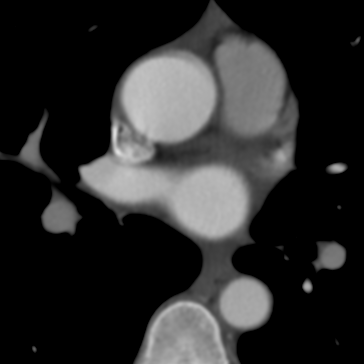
CT angiography of the chest, axial slice.
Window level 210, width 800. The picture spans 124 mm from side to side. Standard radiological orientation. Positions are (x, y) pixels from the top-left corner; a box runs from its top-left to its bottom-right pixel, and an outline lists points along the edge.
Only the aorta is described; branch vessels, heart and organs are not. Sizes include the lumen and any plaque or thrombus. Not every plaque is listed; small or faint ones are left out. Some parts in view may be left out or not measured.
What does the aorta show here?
Proximal ascending aorta (124, 58)-(214, 140): no aneurysm, dissection or stenosis, about 30 mm across.
Descending aorta (219, 279)-(269, 327): unremarkable, 17 x 17 mm. Patent lumen: about 330 HU.